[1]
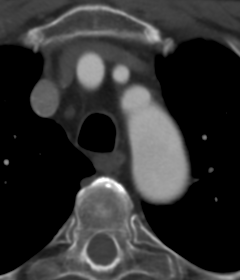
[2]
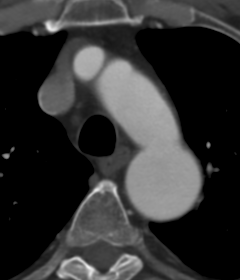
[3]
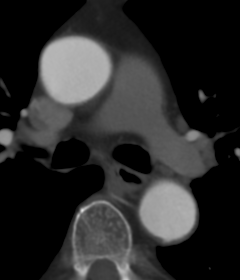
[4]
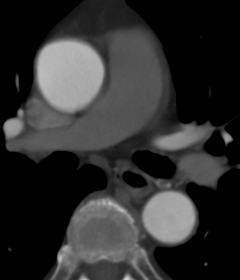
CT angiography of the aorta, axial stack going downward.
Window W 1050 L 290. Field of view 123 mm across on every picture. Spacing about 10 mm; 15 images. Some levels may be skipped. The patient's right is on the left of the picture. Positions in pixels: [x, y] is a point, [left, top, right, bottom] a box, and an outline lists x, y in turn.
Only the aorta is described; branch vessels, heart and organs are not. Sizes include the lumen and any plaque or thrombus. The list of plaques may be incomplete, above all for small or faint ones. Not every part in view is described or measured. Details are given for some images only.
Image 1. Aortic arch [122, 86, 187, 201]: normal, cut lengthwise, about 27 mm wide.
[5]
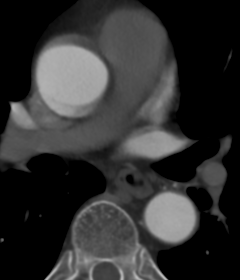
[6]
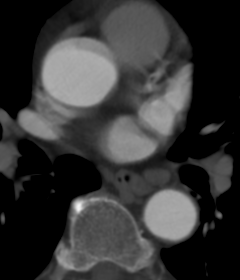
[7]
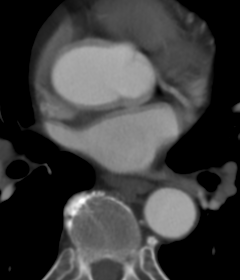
Image 6. Ascending aorta [41, 39, 116, 110]: slightly wide (borderline), with no dissection or stenosis, about 38 mm across. Descending aorta [145, 190, 196, 240]: unremarkable, measuring 27 by 26 mm.
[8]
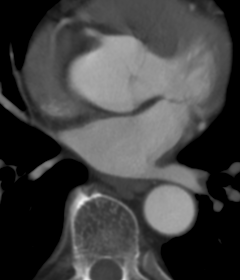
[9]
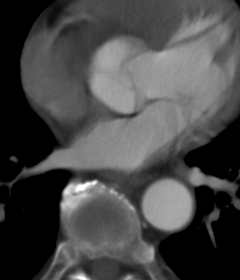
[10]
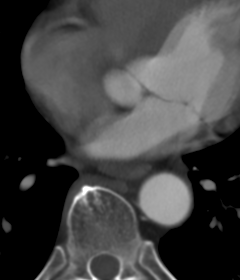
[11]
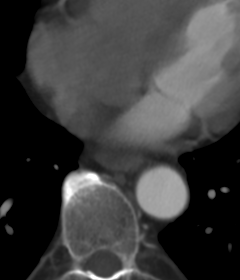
Image 10. Descending aorta [139, 173, 189, 225]: unremarkable, measuring 27 by 26 mm.
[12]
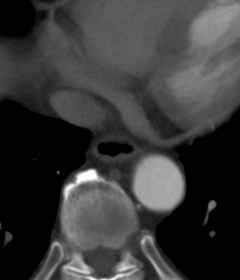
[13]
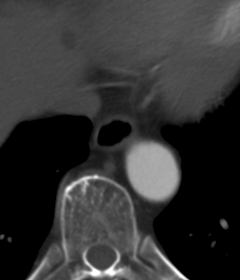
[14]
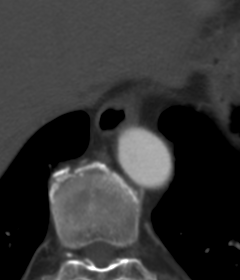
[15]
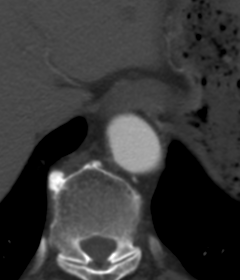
Image 13. Descending aorta [126, 142, 178, 200]: unremarkable, about 26 mm wide, cut at a slant.
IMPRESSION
Mild dilatation of the aortic arch and descending aorta, seen from images 2 to 3. Borderline calibre of the ascending aorta, seen from images 3 to 6. No dissection or stenosis on these images. Non-calcified plaque or thrombus.